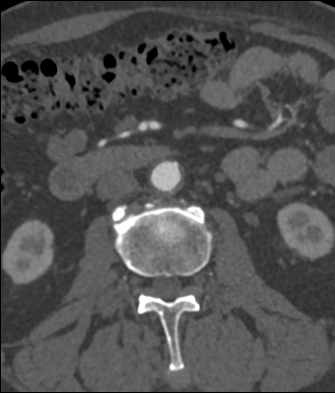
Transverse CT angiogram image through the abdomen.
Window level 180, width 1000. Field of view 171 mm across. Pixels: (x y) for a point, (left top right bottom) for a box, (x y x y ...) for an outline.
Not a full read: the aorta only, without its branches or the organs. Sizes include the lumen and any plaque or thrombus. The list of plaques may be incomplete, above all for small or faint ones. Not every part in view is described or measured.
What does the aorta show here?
Abdominal aorta outline (163 161 178 161 185 170 185 181 176 190 161 190 151 181 152 170): no aneurysm, dissection or stenosis, measuring 18 by 15 mm. Patent lumen: (166 174). Non-calcified plaque or thrombus: (183 175), along the left wall, near 40 HU.